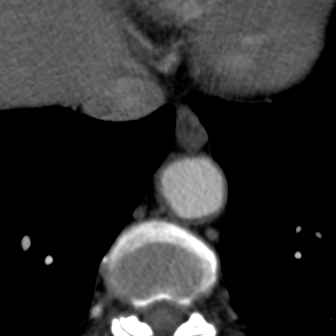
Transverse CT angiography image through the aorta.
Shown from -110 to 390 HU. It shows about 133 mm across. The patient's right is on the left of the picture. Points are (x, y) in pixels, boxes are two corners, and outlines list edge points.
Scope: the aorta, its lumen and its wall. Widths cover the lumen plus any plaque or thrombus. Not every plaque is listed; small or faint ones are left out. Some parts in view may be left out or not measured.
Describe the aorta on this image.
Aorta: (154, 149)-(226, 221)
- finding: mildly dilated
- size: diameter about 29 mm
- patent lumen: (193, 187), near 220 HU
- non-calcified wall material: outline (185, 149) (201, 151) (215, 161) (212, 163) (202, 157) (184, 158) (165, 168) (160, 183) (170, 207) (180, 217) (176, 219) (159, 205) (154, 193) (154, 177) (166, 158), on the right anterior side, near 20 HU